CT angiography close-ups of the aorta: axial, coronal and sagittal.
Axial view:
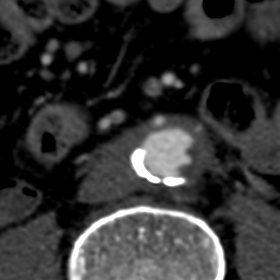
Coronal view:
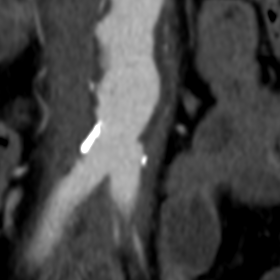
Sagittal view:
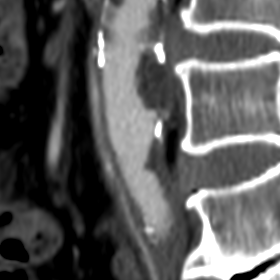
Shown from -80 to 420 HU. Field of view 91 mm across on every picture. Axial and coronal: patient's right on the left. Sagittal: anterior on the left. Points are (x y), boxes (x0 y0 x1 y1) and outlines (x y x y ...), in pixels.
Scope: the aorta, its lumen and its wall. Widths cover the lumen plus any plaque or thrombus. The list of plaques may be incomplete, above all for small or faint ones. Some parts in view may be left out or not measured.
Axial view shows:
Abdominal aorta outline (162 120 184 120 192 124 200 136 198 168 188 184 175 190 154 190 129 171 129 141 133 133 148 122): stenosis, diameter about 24 mm. Contrast-filled lumen: outline (166 128 179 128 192 139 184 150 190 161 177 168 177 176 169 172 163 176 154 174 156 167 146 160 145 139 152 132), 40% of the cross-section. Non-calcified wall material: outline (162 120 184 120 192 124 200 136 200 163 188 184 182 183 183 176 178 168 191 161 186 152 193 143 190 133 179 127 166 127 148 133 141 142 131 141 140 126), along the left anterior wall. Wall calcification: (170 181), on the posterior side.
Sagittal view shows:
Abdominal aorta outline (101 0 170 0 162 2 165 80 172 86 164 121 168 127 162 129 158 152 164 161 156 163 163 177 108 177 111 170 103 168 95 150 99 146 95 102 103 96 97 92 95 71 100 68 94 53): luminal narrowing, only partly in this plane. Contrast-filled lumen: (129 123). Non-calcified wall material: (107 155); (153 85). Wall calcification: (101 61); (158 49); (158 130).
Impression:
Stenosis of the abdominal aorta. Aortic wall calcification.